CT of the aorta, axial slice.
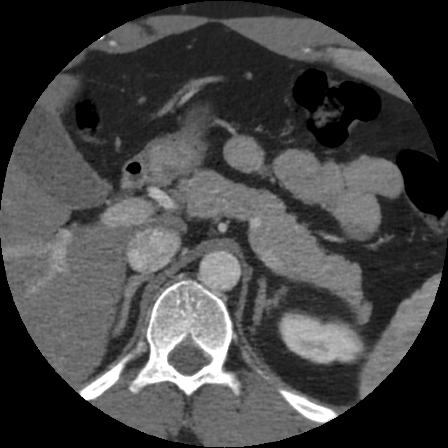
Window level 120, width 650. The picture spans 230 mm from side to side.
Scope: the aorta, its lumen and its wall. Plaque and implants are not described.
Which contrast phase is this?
Arterial phase. The aortic blood measures about 220 HU.
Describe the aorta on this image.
Normal aorta.